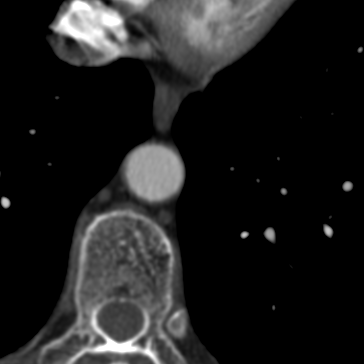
Axial CT angiography image of the chest.
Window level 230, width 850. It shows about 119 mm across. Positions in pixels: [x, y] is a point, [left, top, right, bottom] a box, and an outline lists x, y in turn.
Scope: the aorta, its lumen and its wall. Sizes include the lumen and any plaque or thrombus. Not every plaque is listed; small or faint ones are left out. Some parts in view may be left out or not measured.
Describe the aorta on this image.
Descending thoracic aorta outline [143, 146, 163, 146, 171, 150, 181, 164, 181, 182, 165, 198, 148, 200, 129, 185, 129, 156]: no aneurysm, dissection or stenosis, about 18 mm across.